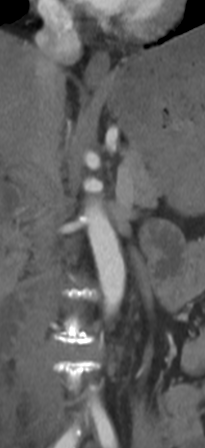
CT angiography of the abdomen, coronal view.
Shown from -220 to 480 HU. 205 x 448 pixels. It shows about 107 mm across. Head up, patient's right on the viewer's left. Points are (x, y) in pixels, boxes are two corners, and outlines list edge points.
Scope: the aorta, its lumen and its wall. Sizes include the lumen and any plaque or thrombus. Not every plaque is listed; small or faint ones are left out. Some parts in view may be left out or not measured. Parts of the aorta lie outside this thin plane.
Findings:
Abdominal aorta outline (93, 204) (97, 204) (114, 232) (123, 265) (122, 291) (114, 308) (108, 308) (89, 235) (89, 225) (85, 221) (87, 208): not aneurysmal, dissected or narrowed, up to about 13 mm wide on this picture.
Conclusion:
No aneurysm, dissection or stenosis here.